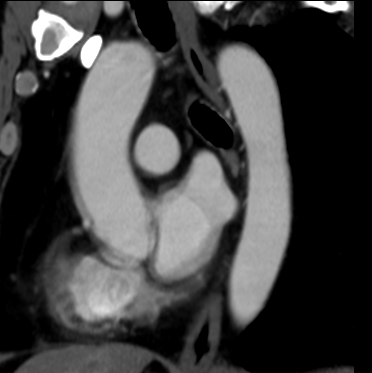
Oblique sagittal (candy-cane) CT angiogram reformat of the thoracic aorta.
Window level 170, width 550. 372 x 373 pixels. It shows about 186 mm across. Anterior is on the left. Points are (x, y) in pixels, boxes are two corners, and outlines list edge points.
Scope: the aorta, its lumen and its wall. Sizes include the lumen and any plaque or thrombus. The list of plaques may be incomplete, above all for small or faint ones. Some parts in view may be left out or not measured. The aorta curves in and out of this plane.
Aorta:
Ascending aorta (77, 44)-(151, 234): no aneurysm, dissection or stenosis, only partly in this plane.
Descending aorta outline (238, 48) (254, 55) (264, 66) (271, 80) (277, 108) (280, 152) (287, 199) (287, 228) (275, 271) (257, 308) (247, 317) (237, 313) (234, 306) (233, 272) (248, 216) (251, 153) (228, 89) (224, 86) (220, 68) (221, 56) (228, 50): normal, greatest width here about 22 mm.
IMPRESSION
No aneurysm, dissection or stenosis here.